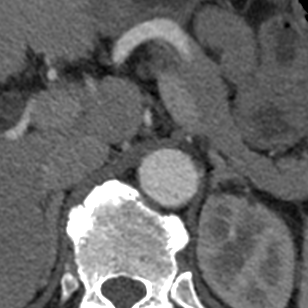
Transverse CT angiography image through the aorta.
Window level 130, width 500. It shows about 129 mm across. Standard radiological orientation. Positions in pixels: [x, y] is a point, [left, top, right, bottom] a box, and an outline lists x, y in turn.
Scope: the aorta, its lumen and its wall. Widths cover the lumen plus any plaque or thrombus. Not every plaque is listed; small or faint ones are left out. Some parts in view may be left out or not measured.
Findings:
Aorta [140, 149, 198, 205]: not aneurysmal, dissected or narrowed, diameter about 24 mm.
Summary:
No aneurysm, dissection or stenosis here.